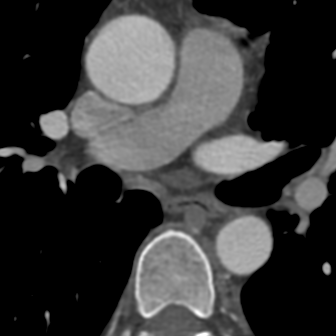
Axial CT angiography image of the chest.
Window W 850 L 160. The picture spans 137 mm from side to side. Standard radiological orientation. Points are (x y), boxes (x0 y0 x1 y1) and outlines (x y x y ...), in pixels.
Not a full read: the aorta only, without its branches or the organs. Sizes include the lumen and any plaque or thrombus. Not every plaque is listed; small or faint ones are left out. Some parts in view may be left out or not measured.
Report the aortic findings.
[{"segment": "ascending aorta", "location": "(86 16 174 102)", "finding": "slightly wide (borderline), with no dissection or stenosis", "size": "measuring 36 by 36 mm"},
{"segment": "descending thoracic aorta", "location": "(218 217 271 273)", "finding": "single lumen, without aneurysm or stenosis", "size": "measuring 24 by 22 mm"}]